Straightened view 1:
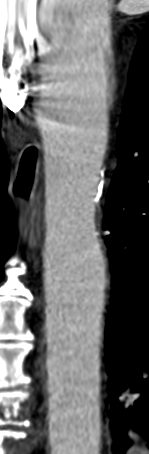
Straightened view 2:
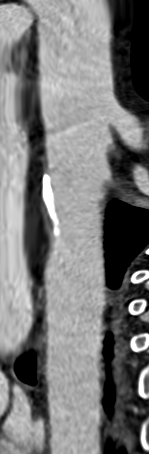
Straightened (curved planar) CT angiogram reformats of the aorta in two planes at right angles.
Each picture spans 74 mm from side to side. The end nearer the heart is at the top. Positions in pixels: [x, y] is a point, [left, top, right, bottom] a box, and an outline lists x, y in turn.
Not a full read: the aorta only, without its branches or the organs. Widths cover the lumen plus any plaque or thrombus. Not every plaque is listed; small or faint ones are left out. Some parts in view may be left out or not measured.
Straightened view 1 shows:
Aorta from the ascending part to the descending thoracic part: outline [39, 0, 111, 1, 107, 11, 111, 52, 106, 58, 107, 134, 101, 159, 106, 168, 96, 235, 105, 276, 97, 352, 98, 453, 52, 453, 48, 449, 52, 446, 48, 352, 43, 349, 47, 343, 46, 153, 35, 115, 41, 100, 36, 85, 42, 81, 36, 33]
- finding: slightly wide in the ascending part (borderline), with no dissection or stenosis
- size: up to about 36 mm wide on this picture
- non-calcified plaque or thrombus: [97, 218], about 40 HU
- calcified plaque: [100, 187]; [102, 173]
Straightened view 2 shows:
Aorta from the ascending part to the descending thoracic part: outline [26, 0, 104, 0, 109, 19, 112, 93, 122, 109, 101, 129, 106, 162, 99, 171, 104, 182, 98, 238, 105, 307, 98, 350, 98, 453, 51, 452, 45, 272, 54, 239, 42, 195, 42, 174, 49, 162, 40, 90, 39, 16]
- finding: slightly wide in the ascending part (borderline), with no dissection or stenosis
- size: greatest width here about 36 mm
- calcified plaque: [48, 198]
Summary:
Borderline calibre of the ascending aorta. Atherosclerosis, with calcified and non-calcified wall material.